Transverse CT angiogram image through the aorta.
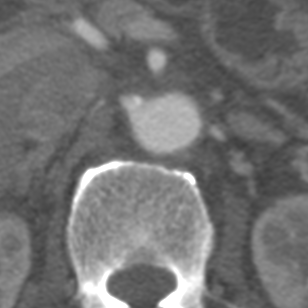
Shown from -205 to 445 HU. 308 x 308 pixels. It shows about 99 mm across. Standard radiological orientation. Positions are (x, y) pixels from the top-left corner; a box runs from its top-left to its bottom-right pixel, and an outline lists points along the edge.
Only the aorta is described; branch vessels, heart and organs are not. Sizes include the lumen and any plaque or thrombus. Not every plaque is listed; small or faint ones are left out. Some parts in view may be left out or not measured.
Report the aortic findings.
Aorta (129, 95)-(198, 152): not aneurysmal, dissected or narrowed, measuring 23 by 19 mm.